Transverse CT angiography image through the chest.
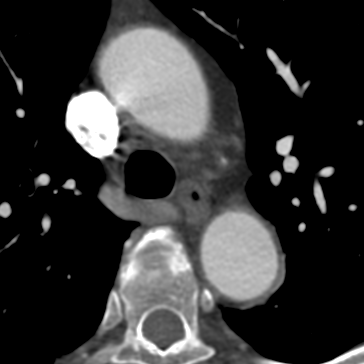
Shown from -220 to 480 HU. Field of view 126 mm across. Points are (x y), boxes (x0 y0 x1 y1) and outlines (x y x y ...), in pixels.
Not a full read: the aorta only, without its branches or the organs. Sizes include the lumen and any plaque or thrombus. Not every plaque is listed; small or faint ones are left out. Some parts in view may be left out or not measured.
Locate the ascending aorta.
(101 29 206 138).
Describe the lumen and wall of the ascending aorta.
Contrast-filled lumen: about 300 HU.
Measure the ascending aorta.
Short axis about 30 mm (oblique cut).
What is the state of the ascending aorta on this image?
No aneurysm, dissection or stenosis.
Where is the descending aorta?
(201 212 285 300).
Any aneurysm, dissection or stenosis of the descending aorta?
Not aneurysmal, dissected or narrowed.
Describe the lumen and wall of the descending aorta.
Contrast-filled lumen: near 280 HU. Non-calcified plaque or thrombus: (279 279), along the left posterior wall.
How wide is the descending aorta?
About 27 mm wide, cut at a slant.